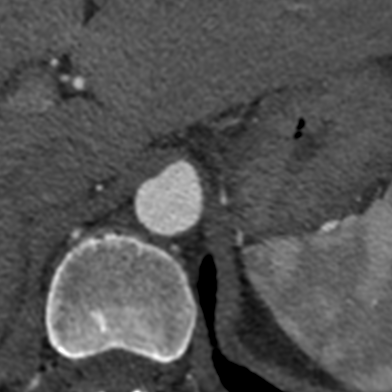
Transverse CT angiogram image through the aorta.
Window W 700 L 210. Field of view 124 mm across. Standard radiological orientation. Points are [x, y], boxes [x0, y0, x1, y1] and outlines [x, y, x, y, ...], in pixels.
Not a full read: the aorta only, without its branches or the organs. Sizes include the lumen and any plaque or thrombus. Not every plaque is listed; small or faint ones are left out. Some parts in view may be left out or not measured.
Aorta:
Aorta [136, 167, 201, 234]: no aneurysm, dissection or stenosis, measuring 22 by 20 mm.
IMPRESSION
No aneurysm, dissection or stenosis here.